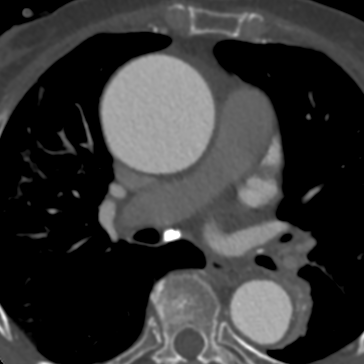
CT angiography of the chest, axial slice.
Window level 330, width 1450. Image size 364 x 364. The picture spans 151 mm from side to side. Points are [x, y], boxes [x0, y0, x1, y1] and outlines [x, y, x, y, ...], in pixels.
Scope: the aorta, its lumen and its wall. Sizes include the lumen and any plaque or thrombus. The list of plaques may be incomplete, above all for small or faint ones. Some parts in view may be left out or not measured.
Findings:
Ascending aorta [102, 55, 213, 171]: aneurysmal, 49 x 46 mm. Patent lumen: about 530 HU.
Descending thoracic aorta [231, 280, 298, 341]: not aneurysmal, dissected or narrowed, diameter about 27 mm. Patent lumen: about 570 HU. Non-calcified wall material: [294, 304], on the left side, about 110 HU.
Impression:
Aneurysm of the ascending aorta. Non-calcified plaque or thrombus.